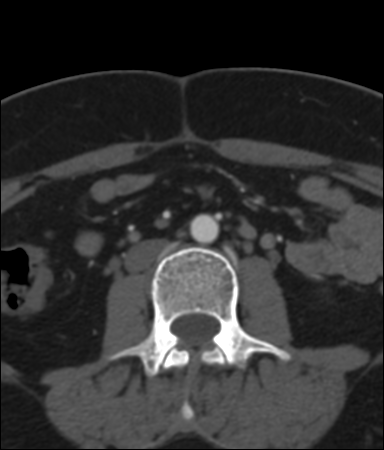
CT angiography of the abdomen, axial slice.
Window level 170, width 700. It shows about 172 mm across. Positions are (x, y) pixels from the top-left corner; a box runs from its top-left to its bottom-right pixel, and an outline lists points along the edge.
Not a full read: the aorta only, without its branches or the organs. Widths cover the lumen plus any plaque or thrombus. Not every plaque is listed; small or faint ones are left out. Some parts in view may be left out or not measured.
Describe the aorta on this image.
Abdominal aorta (192, 216)-(216, 240): unremarkable, 12 x 11 mm. Lumen: about 290 HU.